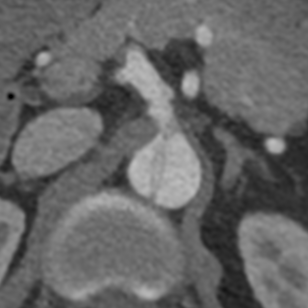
Transverse CT angiogram image through the aorta.
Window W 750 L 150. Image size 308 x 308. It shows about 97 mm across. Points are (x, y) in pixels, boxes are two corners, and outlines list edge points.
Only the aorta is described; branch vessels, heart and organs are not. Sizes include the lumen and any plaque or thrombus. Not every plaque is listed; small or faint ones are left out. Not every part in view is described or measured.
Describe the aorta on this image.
[{"segment": "aorta", "location": "(129, 136)-(199, 205)", "finding": "dissection", "size": "about 22 mm across", "true lumen": "outline (152, 141) (162, 147) (154, 160) (164, 168) (149, 175) (149, 194) (143, 195) (129, 177) (129, 166), along the right wall", "false lumen": "outline (170, 136) (181, 136) (199, 162) (199, 187) (188, 201) (179, 205) (157, 203) (157, 196) (150, 189) (150, 175) (167, 169) (159, 162) (165, 154) (159, 143), on the left side, near 280 HU"}]